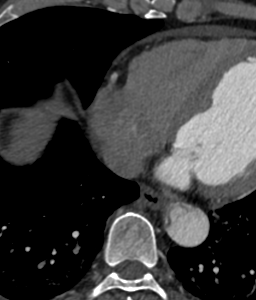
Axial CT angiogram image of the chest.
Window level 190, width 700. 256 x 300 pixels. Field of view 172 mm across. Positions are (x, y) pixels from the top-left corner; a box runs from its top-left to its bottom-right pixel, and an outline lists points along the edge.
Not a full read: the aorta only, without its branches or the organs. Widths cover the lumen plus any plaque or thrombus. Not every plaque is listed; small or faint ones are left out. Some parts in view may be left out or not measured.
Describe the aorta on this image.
Descending thoracic aorta: (166, 203)-(208, 245)
- finding: dissected, with a true and a false lumen
- size: measuring 31 by 27 mm
- true lumen: (176, 211), on the right anterior side, about 240 HU
- false lumen: (189, 228), near 280 HU